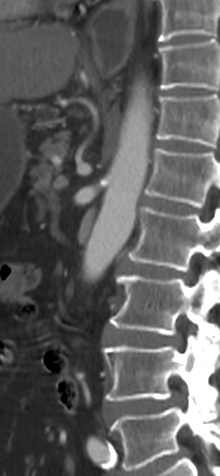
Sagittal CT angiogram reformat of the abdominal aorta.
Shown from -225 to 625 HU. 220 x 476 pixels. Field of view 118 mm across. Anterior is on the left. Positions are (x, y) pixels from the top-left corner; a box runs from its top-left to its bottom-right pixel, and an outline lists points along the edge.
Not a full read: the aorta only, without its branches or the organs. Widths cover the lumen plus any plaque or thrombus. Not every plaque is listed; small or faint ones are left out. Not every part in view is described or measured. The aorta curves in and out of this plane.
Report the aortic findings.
Aorta from the diaphragm to the abdominal part outline (138, 81) (143, 81) (150, 91) (148, 98) (152, 120) (148, 162) (136, 200) (136, 215) (120, 252) (102, 274) (89, 279) (84, 273) (84, 252) (103, 204) (106, 189) (101, 181) (111, 168) (123, 119): not aneurysmal, dissected or narrowed, only partly in this plane. Calcified plaque: (103, 182).